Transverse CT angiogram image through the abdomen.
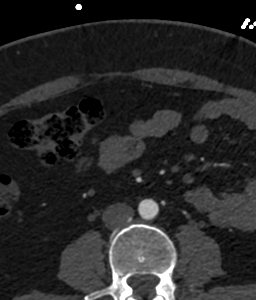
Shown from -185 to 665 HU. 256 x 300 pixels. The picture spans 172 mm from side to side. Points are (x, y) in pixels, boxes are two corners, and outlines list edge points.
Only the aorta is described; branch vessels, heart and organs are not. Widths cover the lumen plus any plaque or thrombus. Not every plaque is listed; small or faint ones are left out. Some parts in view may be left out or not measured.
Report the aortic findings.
Abdominal aorta (139, 199)-(157, 218): unremarkable, about 13 mm across.